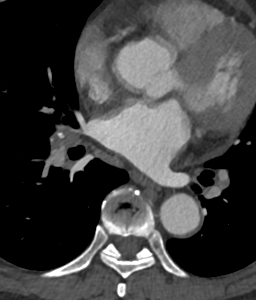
Transverse CT angiogram image through the chest.
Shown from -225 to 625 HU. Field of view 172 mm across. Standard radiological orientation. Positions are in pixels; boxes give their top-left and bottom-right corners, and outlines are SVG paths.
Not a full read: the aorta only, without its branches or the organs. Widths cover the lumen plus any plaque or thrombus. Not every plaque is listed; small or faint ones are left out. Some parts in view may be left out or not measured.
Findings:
Proximal ascending aorta x1=117 y1=39 x2=176 y2=96: single lumen, without aneurysm or stenosis, about 33 mm wide, cut at a slant.
Descending aorta x1=161 y1=195 x2=201 y2=236: no aneurysm, dissection or stenosis, measuring 28 by 28 mm. Contrast-filled lumen: near 310 HU.
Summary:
No aneurysm, dissection or stenosis here.